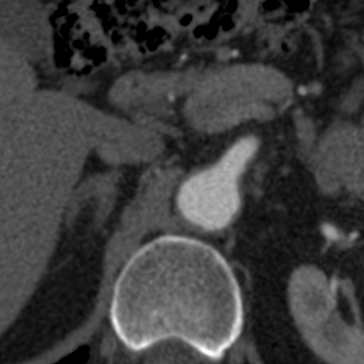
Transverse CT angiography image through the aorta.
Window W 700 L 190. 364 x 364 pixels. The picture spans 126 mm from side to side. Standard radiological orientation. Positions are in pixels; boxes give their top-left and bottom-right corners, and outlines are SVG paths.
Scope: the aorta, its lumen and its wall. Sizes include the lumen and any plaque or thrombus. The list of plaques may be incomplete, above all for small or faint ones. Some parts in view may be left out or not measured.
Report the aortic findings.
Aorta: x1=177 y1=164 x2=243 y2=230
- finding: no aneurysm, dissection or stenosis
- size: measuring 24 by 23 mm